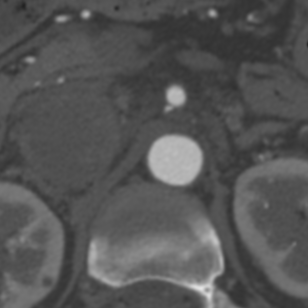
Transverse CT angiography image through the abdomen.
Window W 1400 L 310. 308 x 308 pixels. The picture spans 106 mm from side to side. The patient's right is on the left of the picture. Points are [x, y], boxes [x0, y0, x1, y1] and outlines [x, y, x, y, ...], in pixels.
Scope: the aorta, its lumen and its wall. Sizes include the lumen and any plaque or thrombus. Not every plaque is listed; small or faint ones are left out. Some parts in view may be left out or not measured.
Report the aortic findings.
Abdominal aorta [148, 134, 202, 186]: single lumen, without aneurysm or stenosis, about 19 mm across.